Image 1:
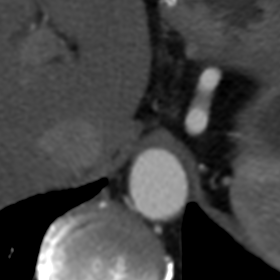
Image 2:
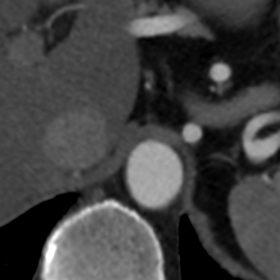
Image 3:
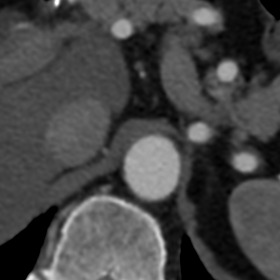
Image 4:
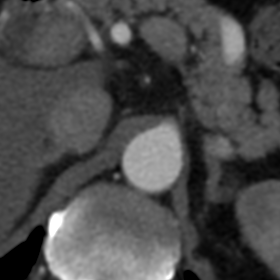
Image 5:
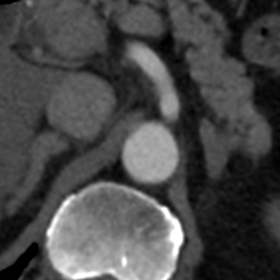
CT angiogram of the aorta, axial stack going downward.
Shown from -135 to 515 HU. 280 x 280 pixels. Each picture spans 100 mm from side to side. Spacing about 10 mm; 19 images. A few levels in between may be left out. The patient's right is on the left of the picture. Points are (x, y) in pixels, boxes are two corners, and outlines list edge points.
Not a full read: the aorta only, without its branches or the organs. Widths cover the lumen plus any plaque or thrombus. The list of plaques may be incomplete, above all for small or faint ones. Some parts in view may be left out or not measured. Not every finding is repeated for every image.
Image 1. Aorta outline (150, 150) (169, 154) (184, 173) (182, 204) (161, 217) (146, 215) (132, 195) (132, 170) (138, 158): not aneurysmal, dissected or narrowed, short axis about 19 mm (oblique cut).
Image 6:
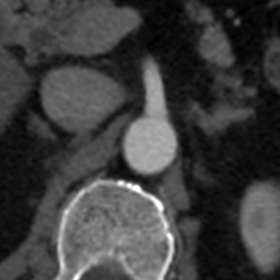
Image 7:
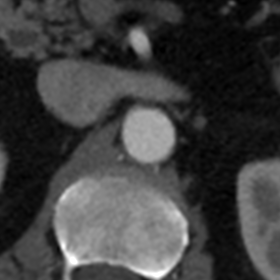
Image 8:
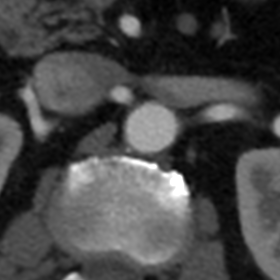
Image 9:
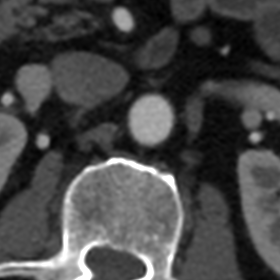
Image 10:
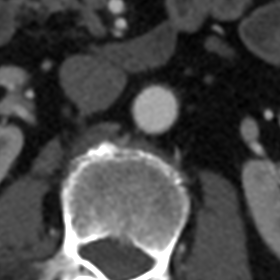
Image 8. Abdominal aorta outline (146, 105) (161, 105) (175, 121) (171, 140) (160, 149) (138, 149) (129, 140) (129, 119) (137, 109): no aneurysm, dissection or stenosis, about 17 mm across.
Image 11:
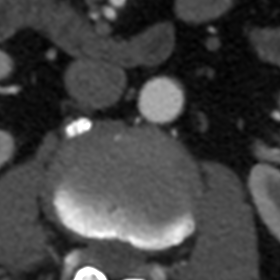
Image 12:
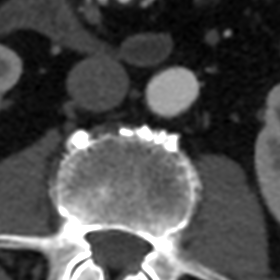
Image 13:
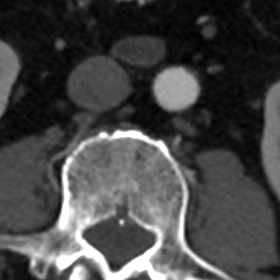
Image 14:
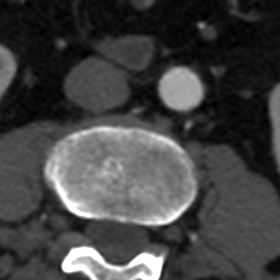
Image 13. Abdominal aorta outline (166, 70) (182, 70) (195, 81) (195, 97) (184, 106) (166, 106) (157, 97) (155, 83): no aneurysm, dissection or stenosis, 15 x 13 mm.
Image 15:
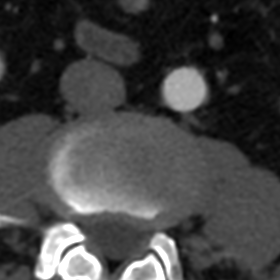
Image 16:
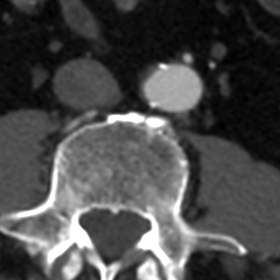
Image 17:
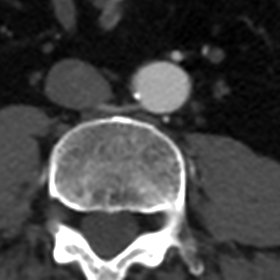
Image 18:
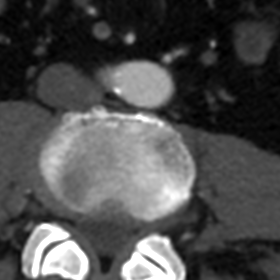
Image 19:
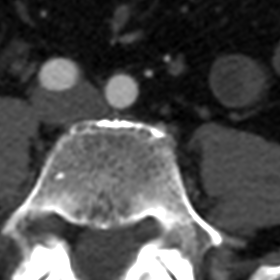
Image 15. Abdominal aorta outline (178, 70) (195, 72) (203, 83) (203, 96) (191, 108) (176, 108) (166, 98) (166, 80): no aneurysm, dissection or stenosis, 14 x 14 mm.
IMPRESSION
No aneurysm, dissection or stenosis on these images. Atherosclerosis, with calcified plaque.